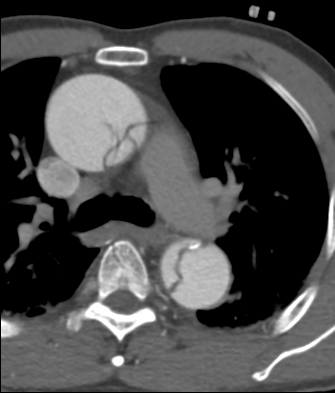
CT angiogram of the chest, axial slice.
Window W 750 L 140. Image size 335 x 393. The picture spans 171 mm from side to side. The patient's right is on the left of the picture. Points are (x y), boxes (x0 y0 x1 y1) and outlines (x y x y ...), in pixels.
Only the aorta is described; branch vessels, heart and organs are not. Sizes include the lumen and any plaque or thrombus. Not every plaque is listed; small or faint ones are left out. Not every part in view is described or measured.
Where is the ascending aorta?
Outline (85 75 111 77 125 84 138 98 144 111 144 135 138 146 134 147 121 160 113 164 106 164 100 169 85 169 69 164 55 150 47 130 47 113 52 97 68 81).
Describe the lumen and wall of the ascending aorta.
Patent lumen: (79 118), nearly circumferential; (126 146), on the left posterior side.
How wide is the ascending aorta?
Diameter about 49 mm.
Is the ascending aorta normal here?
Dissection.
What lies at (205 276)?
False lumen of the descending aorta.
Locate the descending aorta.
Outline (197 237 202 237 208 245 222 254 227 263 228 281 223 294 215 302 204 307 186 307 172 295 165 284 162 276 162 260 165 253 174 244).
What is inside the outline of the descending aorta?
True lumen: outline (182 241 185 241 186 245 178 249 176 262 172 267 177 279 168 287 162 276 162 260 165 253 174 244), on the right side. False lumen: outline (207 246 218 250 227 263 226 288 215 302 204 307 186 307 172 295 183 281 179 264 186 252 203 249), on the left posterior side, about 310 HU. Wall calcification: (195 246), along the anterior wall.
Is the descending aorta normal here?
Dissection, with two lumens.
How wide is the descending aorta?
About 35 mm across.
The ascending aorta is involved: Stanford type A.